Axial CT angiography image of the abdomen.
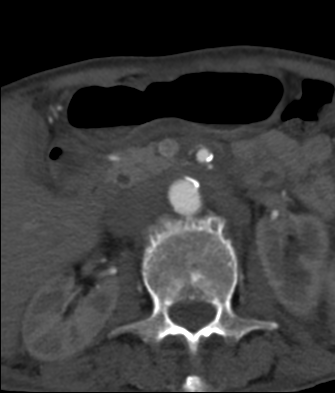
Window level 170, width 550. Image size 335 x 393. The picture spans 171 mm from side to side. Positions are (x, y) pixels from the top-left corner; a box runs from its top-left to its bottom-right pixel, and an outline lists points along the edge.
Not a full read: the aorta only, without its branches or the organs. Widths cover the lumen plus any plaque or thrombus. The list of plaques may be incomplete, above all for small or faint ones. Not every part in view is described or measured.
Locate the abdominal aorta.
Outline (185, 177) (193, 178) (199, 183) (199, 206) (190, 214) (182, 214) (177, 211) (169, 198) (169, 191) (173, 183).
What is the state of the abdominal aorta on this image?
Single lumen, without aneurysm or stenosis.
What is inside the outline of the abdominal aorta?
Contrast-filled lumen: near 280 HU. Wall calcification: (196, 184), on the left anterior side.
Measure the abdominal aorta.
Short axis about 16 mm (oblique cut).